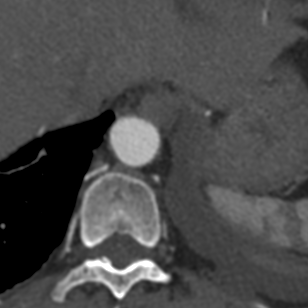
Axial CT angiography image of the aorta.
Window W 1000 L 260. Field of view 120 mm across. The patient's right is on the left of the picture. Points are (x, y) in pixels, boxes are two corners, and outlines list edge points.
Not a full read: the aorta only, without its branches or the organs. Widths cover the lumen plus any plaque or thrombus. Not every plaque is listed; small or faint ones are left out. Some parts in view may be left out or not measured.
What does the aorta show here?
[{"segment": "aorta", "location": "(110, 117)-(159, 166)", "finding": "no aneurysm, dissection or stenosis", "size": "diameter about 20 mm"}]